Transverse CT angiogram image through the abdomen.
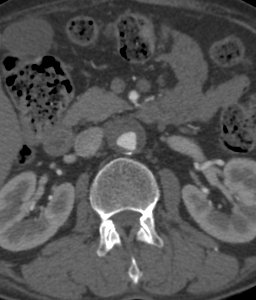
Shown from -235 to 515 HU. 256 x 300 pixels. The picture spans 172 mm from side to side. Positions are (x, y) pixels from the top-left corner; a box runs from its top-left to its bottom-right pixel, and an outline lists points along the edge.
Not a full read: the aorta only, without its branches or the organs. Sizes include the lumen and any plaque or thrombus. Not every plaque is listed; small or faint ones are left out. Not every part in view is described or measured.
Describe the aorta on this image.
Abdominal aorta (106, 117)-(144, 155): narrowed lumen (stenosis), about 26 mm across. Contrast-filled lumen: (128, 140), on the posterior side, taking 25% of the vessel's area. Non-calcified wall material: (118, 127), nearly circumferential, near 30 HU.